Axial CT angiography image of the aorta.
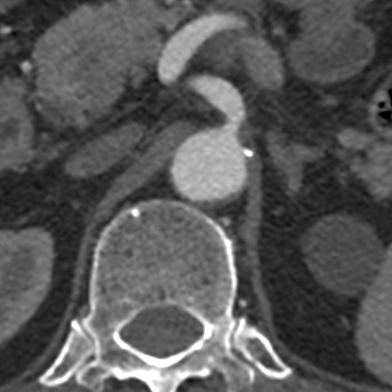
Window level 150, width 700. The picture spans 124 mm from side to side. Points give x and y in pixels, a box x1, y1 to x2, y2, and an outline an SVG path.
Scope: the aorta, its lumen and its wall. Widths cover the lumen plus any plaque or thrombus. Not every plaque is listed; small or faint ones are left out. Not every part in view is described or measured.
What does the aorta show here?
[{"segment": "aorta", "location": "x1=174 y1=131 x2=245 y2=198", "finding": "not aneurysmal, dissected or narrowed", "size": "24 x 21 mm", "wall calcification": "(x=245, y=152), on the left side"}]